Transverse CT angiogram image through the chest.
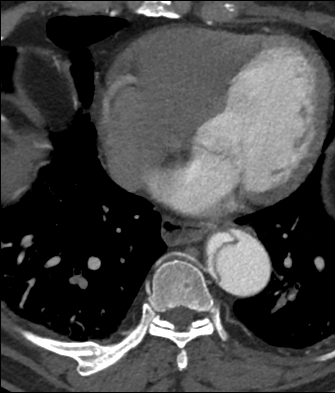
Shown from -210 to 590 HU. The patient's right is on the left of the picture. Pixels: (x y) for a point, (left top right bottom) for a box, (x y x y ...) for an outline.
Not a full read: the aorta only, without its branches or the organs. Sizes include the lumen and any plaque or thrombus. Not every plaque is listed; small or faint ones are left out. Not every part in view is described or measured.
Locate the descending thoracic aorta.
Outline (231 228 241 229 255 238 264 248 269 258 270 271 268 280 262 289 253 294 232 294 223 289 204 268 206 266 208 237 214 232 225 232).
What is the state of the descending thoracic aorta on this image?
Dissection.
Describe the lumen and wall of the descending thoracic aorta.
True lumen: (216 247), on the right anterior side. False lumen: outline (242 232 248 233 255 238 264 248 270 265 269 277 265 286 249 295 232 294 218 284 224 254 233 244 238 242 237 239), on the left posterior side, near 400 HU.